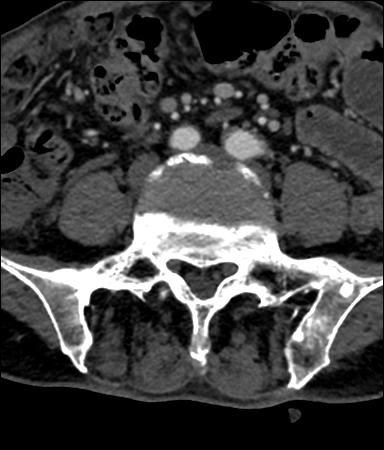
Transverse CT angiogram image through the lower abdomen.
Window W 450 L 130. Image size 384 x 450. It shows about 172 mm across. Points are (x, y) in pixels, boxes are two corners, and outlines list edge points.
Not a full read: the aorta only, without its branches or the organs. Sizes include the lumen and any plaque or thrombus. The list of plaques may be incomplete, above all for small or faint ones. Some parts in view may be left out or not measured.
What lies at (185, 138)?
Lumen of the right iliac artery.
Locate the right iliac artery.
(185, 138).
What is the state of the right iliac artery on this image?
No dissection or stenosis seen.
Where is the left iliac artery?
(239, 139).
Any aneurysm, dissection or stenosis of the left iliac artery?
No dissection or stenosis seen.